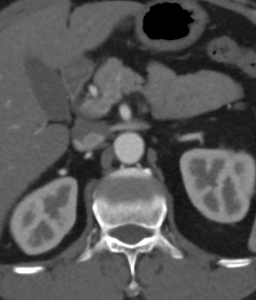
Axial CT angiogram image of the abdomen.
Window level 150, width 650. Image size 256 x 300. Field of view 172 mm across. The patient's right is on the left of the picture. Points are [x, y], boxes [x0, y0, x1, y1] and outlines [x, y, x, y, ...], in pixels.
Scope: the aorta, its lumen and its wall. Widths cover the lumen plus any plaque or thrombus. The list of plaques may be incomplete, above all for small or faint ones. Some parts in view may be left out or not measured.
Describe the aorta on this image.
Abdominal aorta: [115, 134, 142, 162]
- finding: single lumen, without aneurysm or stenosis
- size: about 19 mm across
- patent lumen: about 270 HU